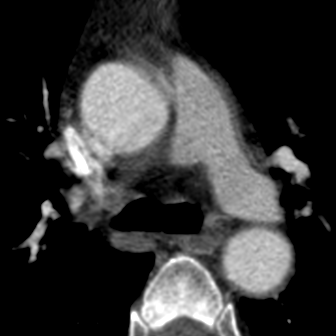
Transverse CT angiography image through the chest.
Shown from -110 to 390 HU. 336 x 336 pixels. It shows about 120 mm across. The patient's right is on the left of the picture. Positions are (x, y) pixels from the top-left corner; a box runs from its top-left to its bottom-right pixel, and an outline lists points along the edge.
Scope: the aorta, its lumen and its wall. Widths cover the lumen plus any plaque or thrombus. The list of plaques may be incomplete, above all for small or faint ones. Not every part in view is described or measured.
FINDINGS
Ascending aorta (82, 63)-(167, 152): not aneurysmal, dissected or narrowed, 32 x 31 mm. Lumen: near 260 HU.
Descending thoracic aorta (219, 228)-(290, 293): not aneurysmal, dissected or narrowed, measuring 26 by 23 mm.
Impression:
No aneurysm, dissection or stenosis here.